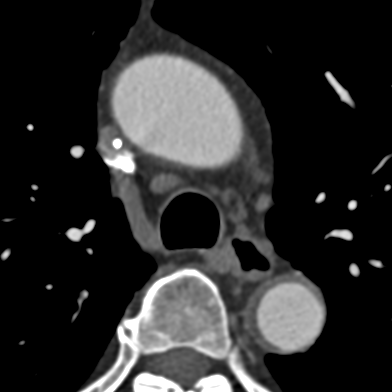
CT angiogram of the chest, axial slice.
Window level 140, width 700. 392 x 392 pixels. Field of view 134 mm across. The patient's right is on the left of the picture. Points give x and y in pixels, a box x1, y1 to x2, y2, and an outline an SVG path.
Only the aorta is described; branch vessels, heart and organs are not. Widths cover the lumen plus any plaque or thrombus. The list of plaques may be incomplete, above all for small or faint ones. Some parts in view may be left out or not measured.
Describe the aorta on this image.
[{"segment": "ascending aorta", "location": "x1=114 y1=56 x2=240 y2=164", "finding": "no dissection or stenosis seen; the true width is hard to judge on this cut", "size": "about 33 mm wide, cut at a slant"},
{"segment": "descending aorta", "location": "x1=247 y1=274 x2=326 y2=353", "finding": "single lumen, without aneurysm or stenosis", "size": "about 27 mm across", "contrast-filled lumen": "outline M280 284H298L306 288L322 308L318 332L309 342L295 349L277 346L259 326L262 299Z, near 270 HU", "non-calcified plaque or thrombus": "outline M279 274H294L308 280L309 285L320 292L322 300L318 301L308 287L298 283H280L267 292L258 307V326L277 347L272 351L253 336L247 322V306L253 292L265 280Z, on the right anterior side, near 50 HU"}]